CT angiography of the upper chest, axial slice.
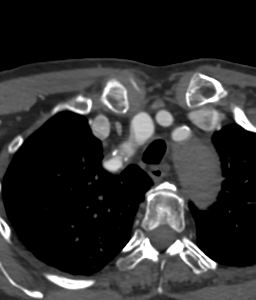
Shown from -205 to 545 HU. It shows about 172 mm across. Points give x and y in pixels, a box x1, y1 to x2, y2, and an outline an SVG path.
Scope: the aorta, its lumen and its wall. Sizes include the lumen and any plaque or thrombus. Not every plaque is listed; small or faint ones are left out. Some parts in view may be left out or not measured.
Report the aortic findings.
Aortic arch outline M184 125H188L195 135L204 137L217 156L219 168L218 190L212 202L204 208L198 207L186 193L177 175L174 164L172 147L173 132Z: non-enhancing wall thickening beside a narrowed lumen, cut lengthwise, about 29 mm wide. Patent lumen: (x=180, y=134), 5% of the cross-section, about 310 HU. Wall thickening: (x=197, y=167), near 70 HU. Calcified plaque: (x=186, y=128).